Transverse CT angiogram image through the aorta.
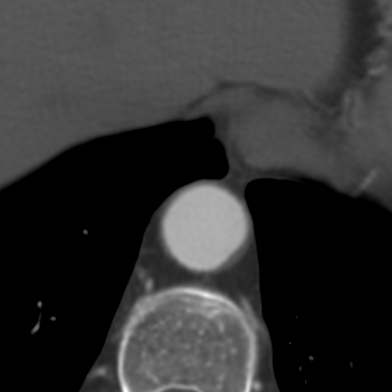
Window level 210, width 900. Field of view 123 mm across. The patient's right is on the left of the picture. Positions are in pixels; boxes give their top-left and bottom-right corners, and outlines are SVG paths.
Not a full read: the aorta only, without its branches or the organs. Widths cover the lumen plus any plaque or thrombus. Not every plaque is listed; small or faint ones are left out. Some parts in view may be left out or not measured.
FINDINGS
Aorta x1=161 y1=184 x2=248 y2=270: not aneurysmal, dissected or narrowed, diameter about 27 mm.
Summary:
No aneurysm, dissection or stenosis here.